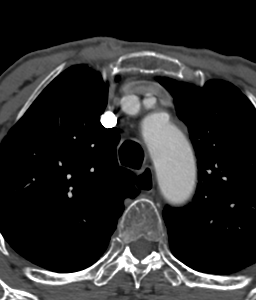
CT angiography of the upper chest, axial slice.
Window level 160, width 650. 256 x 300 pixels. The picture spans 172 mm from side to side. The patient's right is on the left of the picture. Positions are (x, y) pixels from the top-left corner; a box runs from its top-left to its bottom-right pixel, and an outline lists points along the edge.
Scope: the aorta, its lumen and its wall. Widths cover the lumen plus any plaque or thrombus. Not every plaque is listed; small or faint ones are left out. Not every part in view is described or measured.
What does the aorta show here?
[{"segment": "aortic arch", "location": "outline (157, 115) (166, 115) (168, 117) (169, 123) (182, 134) (191, 151) (194, 166) (193, 184) (189, 194) (181, 201) (172, 201) (164, 195) (159, 184) (153, 159) (143, 136) (144, 119)", "finding": "no aneurysm, dissection or stenosis", "size": "cut lengthwise, about 26 mm wide"}]